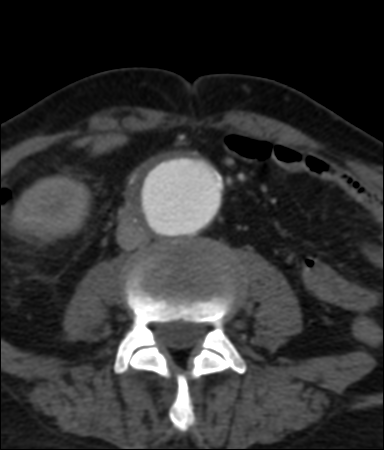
Axial CT angiography image of the abdomen.
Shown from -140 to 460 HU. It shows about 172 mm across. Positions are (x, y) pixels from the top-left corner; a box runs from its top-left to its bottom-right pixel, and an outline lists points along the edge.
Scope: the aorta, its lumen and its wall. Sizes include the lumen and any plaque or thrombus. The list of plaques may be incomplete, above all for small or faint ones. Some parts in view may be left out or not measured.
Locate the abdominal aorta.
(131, 153)-(221, 234).
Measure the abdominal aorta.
Diameter about 39 mm.
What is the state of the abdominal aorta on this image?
Aneurysmal.
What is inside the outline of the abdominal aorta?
Patent lumen: near 290 HU. Non-calcified wall material: (143, 171), on the right anterior side.